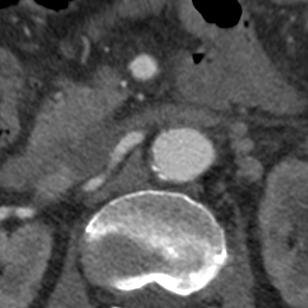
Transverse CT angiography image through the abdomen.
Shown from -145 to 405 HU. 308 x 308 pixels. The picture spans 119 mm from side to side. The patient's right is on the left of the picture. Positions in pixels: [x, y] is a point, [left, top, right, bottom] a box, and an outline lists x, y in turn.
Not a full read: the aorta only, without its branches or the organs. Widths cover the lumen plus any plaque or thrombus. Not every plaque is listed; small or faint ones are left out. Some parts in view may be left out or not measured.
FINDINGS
Abdominal aorta [147, 126, 206, 183]: not aneurysmal, dissected or narrowed, diameter about 23 mm. Contrast-filled lumen: near 230 HU.
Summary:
No aneurysm, dissection or stenosis here.